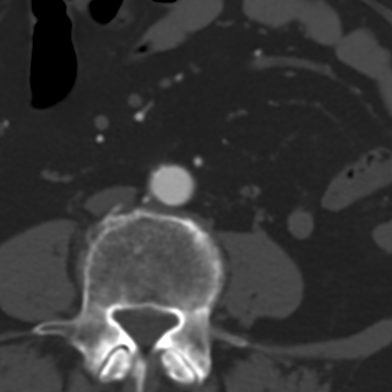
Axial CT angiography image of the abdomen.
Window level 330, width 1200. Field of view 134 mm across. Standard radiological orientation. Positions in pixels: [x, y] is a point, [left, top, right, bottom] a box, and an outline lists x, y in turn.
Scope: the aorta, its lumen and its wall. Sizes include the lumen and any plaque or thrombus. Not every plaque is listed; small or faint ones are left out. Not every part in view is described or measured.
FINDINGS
Abdominal aorta [149, 164, 193, 206]: not aneurysmal, dissected or narrowed, about 15 mm across.
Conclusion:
No aneurysm, dissection or stenosis here.